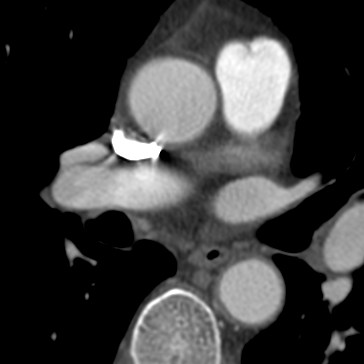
Axial CT angiogram image of the chest.
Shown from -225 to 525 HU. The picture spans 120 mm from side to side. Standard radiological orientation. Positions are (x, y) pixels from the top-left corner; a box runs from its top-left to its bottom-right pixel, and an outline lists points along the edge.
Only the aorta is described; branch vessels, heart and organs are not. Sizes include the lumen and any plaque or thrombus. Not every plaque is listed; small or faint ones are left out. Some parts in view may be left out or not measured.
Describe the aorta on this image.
Proximal ascending aorta (130, 59)-(214, 143): not aneurysmal, dissected or narrowed, about 28 mm across.
Descending aorta (221, 262)-(281, 322): single lumen, without aneurysm or stenosis, diameter about 20 mm. Contrast-filled lumen: about 290 HU.